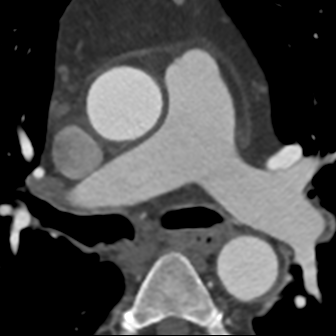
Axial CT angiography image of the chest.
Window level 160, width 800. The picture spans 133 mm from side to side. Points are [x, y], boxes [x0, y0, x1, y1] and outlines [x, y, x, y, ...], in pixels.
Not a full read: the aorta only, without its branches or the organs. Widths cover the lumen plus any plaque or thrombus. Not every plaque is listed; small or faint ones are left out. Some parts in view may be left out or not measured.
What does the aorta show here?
[{"segment": "ascending aorta", "location": "outline [121, 65, 146, 72, 156, 81, 161, 93, 161, 113, 156, 124, 132, 141, 111, 141, 101, 137, 93, 129, 86, 113, 86, 96, 91, 84, 103, 72]", "finding": "not aneurysmal, dissected or narrowed", "size": "about 30 mm across", "contrast-filled lumen": "near 370 HU"},
{"segment": "descending aorta", "location": "outline [240, 235, 257, 236, 266, 241, 278, 260, 278, 274, 273, 286, 249, 301, 235, 298, 221, 284, 216, 272, 216, 261, 221, 249, 232, 238]", "finding": "single lumen, without aneurysm or stenosis", "size": "measuring 26 by 25 mm", "contrast-filled lumen": "near 330 HU"}]